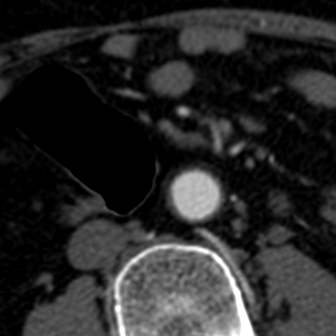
Axial CT angiogram image of the abdomen.
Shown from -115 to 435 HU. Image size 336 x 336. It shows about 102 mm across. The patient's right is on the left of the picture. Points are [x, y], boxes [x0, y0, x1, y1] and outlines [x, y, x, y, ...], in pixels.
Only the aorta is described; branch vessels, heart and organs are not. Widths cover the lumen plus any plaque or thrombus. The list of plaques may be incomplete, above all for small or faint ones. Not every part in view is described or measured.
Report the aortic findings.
Abdominal aorta: [173, 173, 219, 218]
- finding: not aneurysmal, dissected or narrowed
- size: diameter about 14 mm
- lumen: near 280 HU